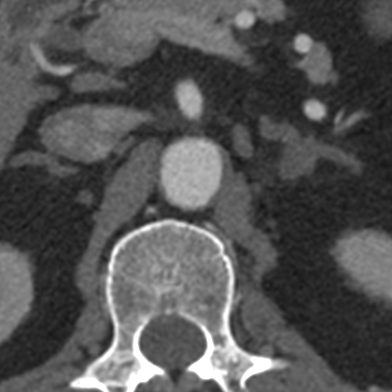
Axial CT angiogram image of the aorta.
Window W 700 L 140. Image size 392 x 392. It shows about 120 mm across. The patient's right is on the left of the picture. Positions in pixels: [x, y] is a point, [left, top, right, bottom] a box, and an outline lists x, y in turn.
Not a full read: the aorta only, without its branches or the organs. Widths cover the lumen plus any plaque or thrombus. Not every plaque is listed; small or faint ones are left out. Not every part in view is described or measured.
Aorta:
Aorta [164, 141, 220, 204]: single lumen, without aneurysm or stenosis, measuring 20 by 17 mm. Contrast-filled lumen: near 260 HU.
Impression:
No aneurysm, dissection or stenosis here.